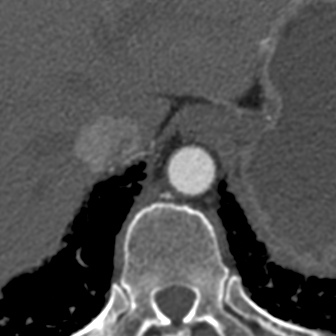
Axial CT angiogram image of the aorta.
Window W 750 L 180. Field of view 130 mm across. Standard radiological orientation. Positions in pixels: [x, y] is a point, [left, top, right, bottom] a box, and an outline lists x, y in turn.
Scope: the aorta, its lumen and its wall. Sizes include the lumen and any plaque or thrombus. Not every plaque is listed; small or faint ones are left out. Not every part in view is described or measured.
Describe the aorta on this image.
Aorta [169, 148, 213, 194]: unremarkable, measuring 18 by 17 mm. Patent lumen: near 370 HU.